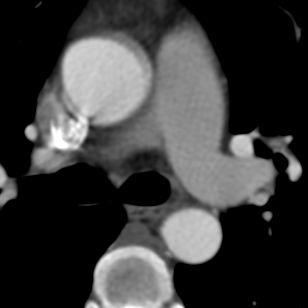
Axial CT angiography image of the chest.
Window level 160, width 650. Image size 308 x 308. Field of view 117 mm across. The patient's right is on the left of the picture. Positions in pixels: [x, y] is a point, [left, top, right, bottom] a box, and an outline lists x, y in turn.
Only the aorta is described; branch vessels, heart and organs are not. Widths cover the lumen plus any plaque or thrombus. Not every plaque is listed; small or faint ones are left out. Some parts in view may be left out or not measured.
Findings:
Ascending aorta [63, 39, 149, 121]: not aneurysmal, dissected or narrowed, diameter about 32 mm. Patent lumen: near 320 HU.
Descending aorta [164, 211, 220, 261]: not aneurysmal, dissected or narrowed, about 20 mm across.
Conclusion:
No aneurysm, dissection or stenosis here.